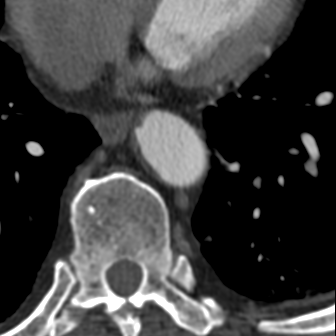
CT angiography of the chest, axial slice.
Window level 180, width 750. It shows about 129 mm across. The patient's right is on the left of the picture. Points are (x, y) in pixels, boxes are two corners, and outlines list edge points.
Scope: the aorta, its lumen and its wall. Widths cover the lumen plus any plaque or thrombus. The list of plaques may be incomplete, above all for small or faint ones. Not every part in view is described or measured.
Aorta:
Descending aorta (138, 115)-(203, 183): not aneurysmal, dissected or narrowed, short axis about 21 mm (oblique cut).
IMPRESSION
No aneurysm, dissection or stenosis here.